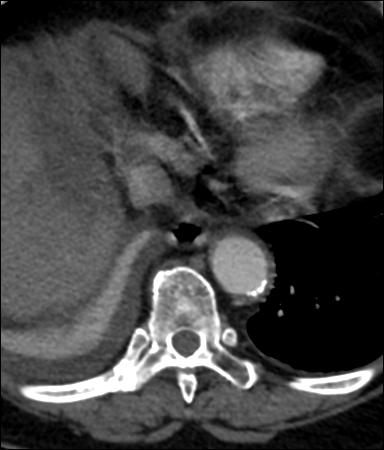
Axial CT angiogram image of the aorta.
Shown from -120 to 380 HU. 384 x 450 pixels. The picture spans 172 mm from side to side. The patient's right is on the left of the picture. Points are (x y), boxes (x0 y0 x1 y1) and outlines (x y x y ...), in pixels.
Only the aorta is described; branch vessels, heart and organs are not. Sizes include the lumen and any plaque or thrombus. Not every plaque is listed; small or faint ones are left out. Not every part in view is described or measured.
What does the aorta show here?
Aorta: outline (225 239 248 240 260 249 266 261 266 285 258 293 234 293 219 281 213 270 213 255 218 244)
- finding: not aneurysmal, dissected or narrowed
- size: short axis about 23 mm (oblique cut)
- calcified plaque: (253 293), along the left posterior wall